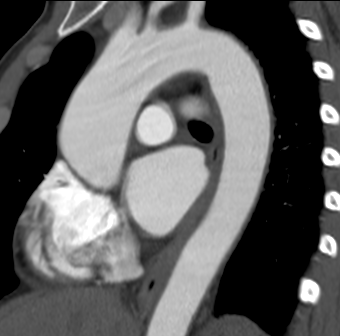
CT angiography, oblique sagittal view along the aortic arch.
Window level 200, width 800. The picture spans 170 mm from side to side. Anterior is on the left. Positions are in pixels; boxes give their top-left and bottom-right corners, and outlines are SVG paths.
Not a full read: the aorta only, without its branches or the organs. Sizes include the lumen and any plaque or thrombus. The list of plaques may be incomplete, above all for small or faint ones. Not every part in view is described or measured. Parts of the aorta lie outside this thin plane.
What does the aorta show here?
[{"segment": "aorta from the ascending part to the descending thoracic part", "location": "outline M149 25H189L228 35L257 60L269 115L257 192L184 335L147 333L178 253L205 219L220 182L224 122L209 78L197 70L179 71L151 90L135 114L116 179L106 188L91 186L60 145L68 104L112 35Z", "finding": "not aneurysmal, dissected or narrowed", "size": "greatest width here about 34 mm"}]